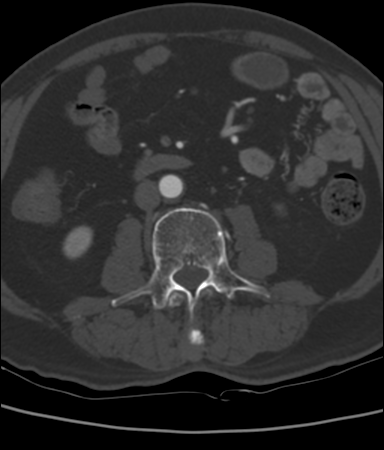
Axial CT angiogram image of the abdomen.
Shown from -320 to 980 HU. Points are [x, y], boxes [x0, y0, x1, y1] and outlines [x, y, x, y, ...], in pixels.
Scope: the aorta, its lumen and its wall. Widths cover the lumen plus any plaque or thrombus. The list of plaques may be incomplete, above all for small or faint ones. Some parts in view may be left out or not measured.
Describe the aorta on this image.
Abdominal aorta: outline [168, 176, 176, 177, 179, 180, 180, 190, 176, 195, 165, 195, 161, 190, 161, 181]
- finding: no aneurysm, dissection or stenosis